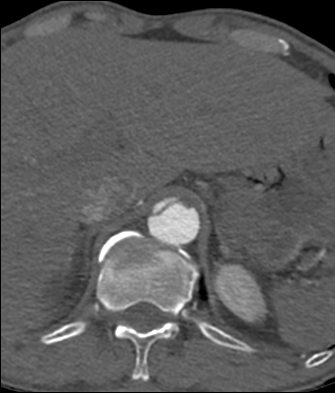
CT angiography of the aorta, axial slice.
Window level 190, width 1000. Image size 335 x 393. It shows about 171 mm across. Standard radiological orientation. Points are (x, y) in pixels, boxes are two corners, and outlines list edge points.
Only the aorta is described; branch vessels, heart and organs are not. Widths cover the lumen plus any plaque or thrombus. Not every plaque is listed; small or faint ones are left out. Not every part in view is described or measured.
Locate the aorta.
(148, 198)-(198, 245).
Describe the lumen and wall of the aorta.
True lumen: (159, 207), along the right anterior wall. False lumen: outline (175, 203) (187, 210) (193, 209) (198, 227) (197, 233) (189, 241) (179, 245) (162, 242) (149, 232) (148, 226) (148, 219) (151, 216) (158, 217), near 500 HU.
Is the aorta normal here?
Dissection.
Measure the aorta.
26 x 24 mm.